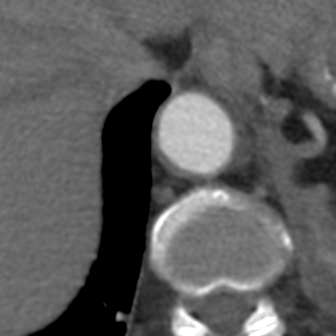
Axial CT angiography image of the aorta.
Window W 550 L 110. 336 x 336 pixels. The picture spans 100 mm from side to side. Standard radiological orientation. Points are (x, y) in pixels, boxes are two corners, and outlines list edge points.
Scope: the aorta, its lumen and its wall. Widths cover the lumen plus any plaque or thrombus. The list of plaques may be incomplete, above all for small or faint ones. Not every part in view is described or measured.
FINDINGS
Aorta outline (189, 91) (207, 91) (223, 98) (234, 109) (241, 125) (241, 144) (234, 160) (223, 171) (207, 178) (189, 178) (173, 171) (161, 159) (155, 144) (155, 125) (161, 110) (175, 96): no aneurysm, dissection or stenosis, diameter about 26 mm. Lumen: outline (183, 93) (207, 96) (225, 112) (232, 126) (230, 159) (214, 173) (182, 169) (159, 145) (159, 119) (166, 105), near 250 HU. Non-calcified wall material: (235, 121), along the left wall.
Conclusion:
No aneurysm, dissection or stenosis here. Atherosclerosis, with non-calcified plaque or thrombus.